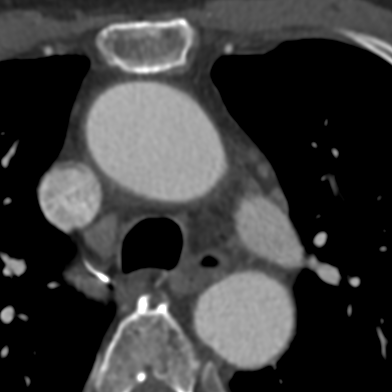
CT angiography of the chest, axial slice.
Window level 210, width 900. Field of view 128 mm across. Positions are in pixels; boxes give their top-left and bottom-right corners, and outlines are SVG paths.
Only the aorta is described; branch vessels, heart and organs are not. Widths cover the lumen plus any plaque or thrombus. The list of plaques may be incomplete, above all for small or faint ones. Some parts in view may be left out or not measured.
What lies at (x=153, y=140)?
Patent lumen of the ascending aorta.
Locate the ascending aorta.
Outline M127 82L164 84L187 94L203 111L218 134L224 152V172L205 193L188 200L148 198L114 181L96 163L87 143V115L106 90Z.
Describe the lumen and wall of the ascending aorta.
Patent lumen: near 350 HU.
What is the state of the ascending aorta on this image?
Borderline in width, below aneurysm size; no dissection or stenosis.
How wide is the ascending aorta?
About 36 mm wide, cut at a slant.
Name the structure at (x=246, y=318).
Patent lumen of the descending thoracic aorta.
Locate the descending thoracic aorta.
Outline M238 272H260L273 279L285 289L291 307V329L283 347L258 366H238L230 362L209 345L194 326L200 296L215 283Z.
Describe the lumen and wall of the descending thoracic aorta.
Patent lumen: about 340 HU.
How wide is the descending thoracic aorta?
32 x 31 mm.
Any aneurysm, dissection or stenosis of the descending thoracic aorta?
Wider than usual; no dissection or stenosis.